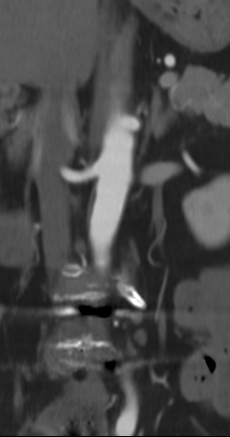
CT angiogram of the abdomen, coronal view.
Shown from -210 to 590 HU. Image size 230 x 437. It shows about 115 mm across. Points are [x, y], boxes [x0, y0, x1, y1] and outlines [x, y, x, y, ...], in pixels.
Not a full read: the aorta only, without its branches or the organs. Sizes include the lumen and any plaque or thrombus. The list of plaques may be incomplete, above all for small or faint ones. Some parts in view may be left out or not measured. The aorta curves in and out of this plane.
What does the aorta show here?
Aorta from the diaphragm to the abdominal part outline [113, 112, 128, 114, 132, 117, 131, 180, 120, 218, 108, 247, 108, 260, 105, 266, 99, 266, 96, 263, 93, 242, 90, 238, 87, 205, 97, 185, 98, 177, 95, 175, 95, 166, 101, 155, 103, 140]: single lumen, without aneurysm or stenosis, up to about 18 mm wide on this picture. Non-calcified plaque or thrombus: outline [94, 191, 96, 195, 92, 210, 88, 213, 87, 205], near 30 HU.